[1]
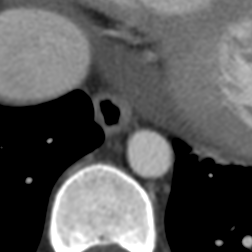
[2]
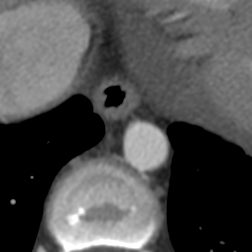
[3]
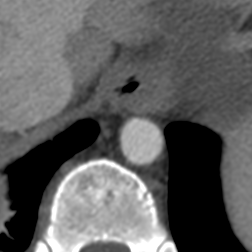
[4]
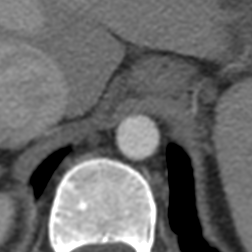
Axial CT angiography series of the aorta from top to bottom.
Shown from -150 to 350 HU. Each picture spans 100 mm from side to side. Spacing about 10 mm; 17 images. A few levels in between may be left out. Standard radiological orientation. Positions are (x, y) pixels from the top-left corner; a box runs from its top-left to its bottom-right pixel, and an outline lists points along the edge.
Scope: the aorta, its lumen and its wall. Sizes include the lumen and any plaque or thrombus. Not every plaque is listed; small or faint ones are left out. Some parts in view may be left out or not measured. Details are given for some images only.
Image 2. Aorta outline (136, 123) (151, 125) (165, 139) (165, 156) (151, 168) (137, 168) (125, 158) (125, 136) (127, 130): normal, measuring 19 by 16 mm.
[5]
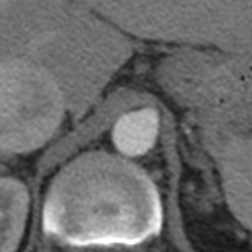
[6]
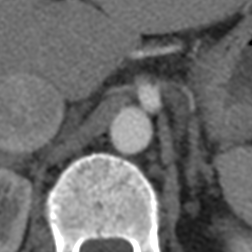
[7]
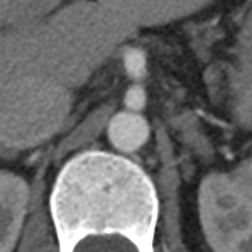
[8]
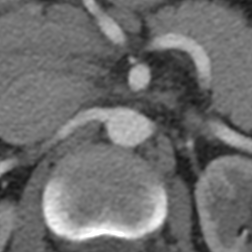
Image 5. Aorta outline (142, 110) (153, 110) (156, 113) (153, 144) (142, 153) (128, 155) (113, 139) (115, 124) (122, 115): normal, measuring 20 by 16 mm.
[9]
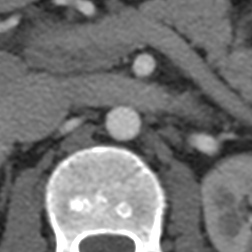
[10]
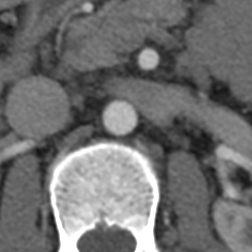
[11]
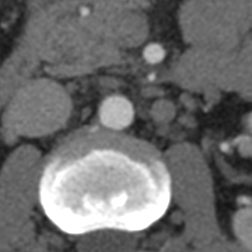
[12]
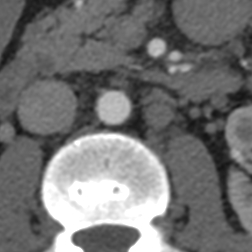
Image 12. Abdominal aorta outline (109, 91) (120, 91) (129, 103) (128, 115) (122, 121) (107, 122) (98, 112) (100, 98): unremarkable, about 13 mm across.
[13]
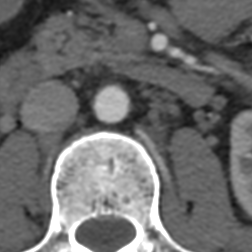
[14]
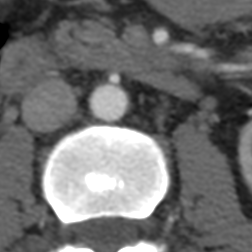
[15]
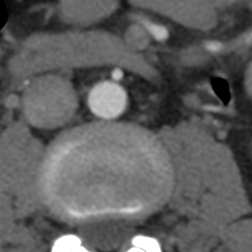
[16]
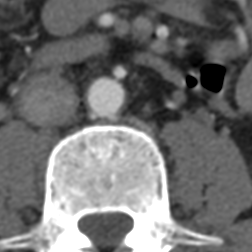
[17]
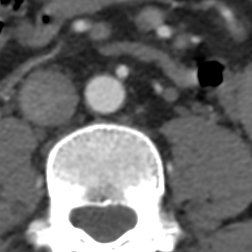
Image 15. Abdominal aorta outline (103, 83) (112, 83) (124, 91) (124, 107) (112, 117) (100, 116) (90, 106) (91, 90): normal, about 14 mm across.
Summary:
Normal aorta on these images.